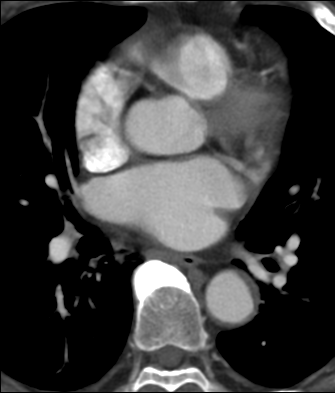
CT angiography of the chest, axial slice.
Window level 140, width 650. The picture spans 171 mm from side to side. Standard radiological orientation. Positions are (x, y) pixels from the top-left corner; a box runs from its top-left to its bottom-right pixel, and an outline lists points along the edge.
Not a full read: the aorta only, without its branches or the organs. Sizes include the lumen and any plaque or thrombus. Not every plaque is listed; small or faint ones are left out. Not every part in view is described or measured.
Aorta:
Proximal ascending aorta outline (169, 97) (183, 98) (202, 119) (202, 140) (194, 148) (182, 152) (160, 154) (142, 150) (128, 136) (127, 119) (131, 110) (141, 101) (158, 102): not aneurysmal, dissected or narrowed, about 29 mm wide, cut at a slant.
Descending thoracic aorta outline (235, 271) (247, 274) (256, 285) (258, 306) (253, 313) (249, 313) (239, 320) (223, 320) (216, 316) (208, 305) (208, 289) (212, 281) (219, 275) (231, 274): single lumen, without aneurysm or stenosis, measuring 27 by 25 mm. Patent lumen: outline (221, 274) (235, 275) (244, 284) (251, 299) (251, 310) (239, 320) (223, 320) (216, 316) (208, 305) (208, 289) (212, 281), near 240 HU. Non-calcified plaque or thrombus: outline (236, 271) (247, 274) (258, 289) (258, 306) (253, 313) (251, 312) (252, 299) (245, 284) (237, 277), on the left anterior side.
Summary:
No aneurysm, dissection or stenosis here. Atherosclerosis, with non-calcified plaque or thrombus.